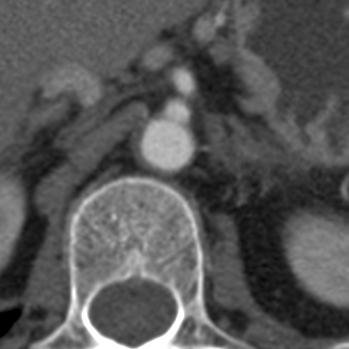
CT angiogram of the abdomen, axial slice.
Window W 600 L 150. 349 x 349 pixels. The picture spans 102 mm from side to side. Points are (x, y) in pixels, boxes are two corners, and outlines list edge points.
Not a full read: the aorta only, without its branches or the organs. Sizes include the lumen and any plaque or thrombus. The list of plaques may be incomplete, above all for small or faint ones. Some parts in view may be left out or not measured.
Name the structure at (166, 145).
Lumen of the abdominal aorta.
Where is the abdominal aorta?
(144, 120)-(189, 167).
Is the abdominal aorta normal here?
Not aneurysmal, dissected or narrowed.
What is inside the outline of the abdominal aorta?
Lumen: about 270 HU.
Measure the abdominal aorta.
15 x 13 mm.